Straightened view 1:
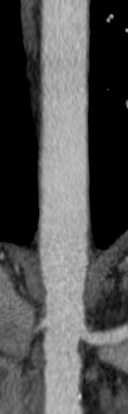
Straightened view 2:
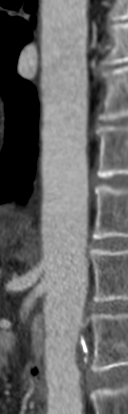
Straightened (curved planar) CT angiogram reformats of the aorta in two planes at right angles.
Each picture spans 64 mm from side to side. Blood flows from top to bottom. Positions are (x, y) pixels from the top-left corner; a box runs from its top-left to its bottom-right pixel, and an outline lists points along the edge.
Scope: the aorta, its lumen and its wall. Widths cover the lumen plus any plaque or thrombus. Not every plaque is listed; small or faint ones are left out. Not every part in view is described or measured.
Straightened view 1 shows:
Aorta from the descending thoracic part to the abdominal part (40, 0)-(88, 413): no aneurysm, dissection or stenosis, up to about 23 mm wide on this picture. Non-calcified wall material: outline (79, 339) (83, 340) (83, 356) (85, 357) (83, 362) (77, 351); outline (81, 366) (85, 368) (85, 375) (81, 381) (86, 386) (83, 392) (78, 388); (82, 404).
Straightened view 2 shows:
Aorta from the descending thoracic part to the abdominal part (39, 0)-(88, 413): no aneurysm, dissection or stenosis, up to about 23 mm wide on this picture. Non-calcified wall material: (79, 361); (82, 384). Wall calcification: (85, 349).
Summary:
No aneurysm, dissection or stenosis here. Atherosclerosis, with calcified plaque and non-calcified plaque or thrombus.